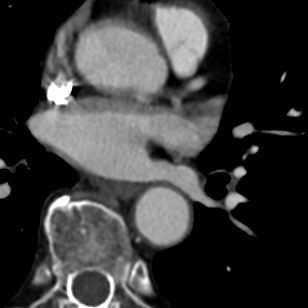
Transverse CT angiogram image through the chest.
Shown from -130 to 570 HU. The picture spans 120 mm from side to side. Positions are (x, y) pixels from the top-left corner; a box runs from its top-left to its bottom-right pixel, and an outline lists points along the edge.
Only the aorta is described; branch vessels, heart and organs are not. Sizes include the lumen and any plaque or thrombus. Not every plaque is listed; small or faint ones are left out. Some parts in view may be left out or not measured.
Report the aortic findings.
Ascending aorta: (79, 20)-(150, 84)
- finding: no aneurysm, dissection or stenosis
- size: measuring 30 by 25 mm
Descending aorta: (132, 185)-(192, 245)
- finding: no aneurysm, dissection or stenosis
- size: about 24 mm across
- contrast-filled lumen: about 330 HU